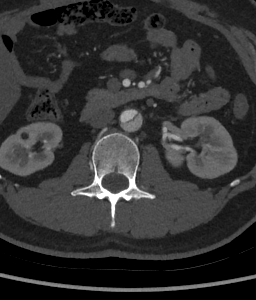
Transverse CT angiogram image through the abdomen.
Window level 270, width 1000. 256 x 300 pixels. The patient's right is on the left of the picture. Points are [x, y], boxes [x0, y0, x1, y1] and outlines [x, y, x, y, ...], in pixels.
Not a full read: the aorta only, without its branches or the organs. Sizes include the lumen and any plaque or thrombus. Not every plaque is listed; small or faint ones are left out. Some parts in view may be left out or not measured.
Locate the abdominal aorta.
Outline [126, 110, 135, 110, 140, 115, 141, 123, 133, 130, 124, 129, 122, 126, 120, 116].
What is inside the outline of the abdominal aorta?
True lumen: [127, 115], along the right anterior wall, about 410 HU. False lumen: outline [139, 115, 141, 123, 138, 127, 136, 126, 133, 130, 124, 129, 125, 123, 133, 122], on the left posterior side, about 260 HU.
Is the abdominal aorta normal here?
Dissected, with a true and a false lumen.